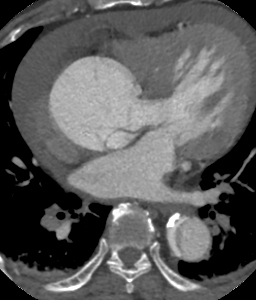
CT angiography of the chest, axial slice.
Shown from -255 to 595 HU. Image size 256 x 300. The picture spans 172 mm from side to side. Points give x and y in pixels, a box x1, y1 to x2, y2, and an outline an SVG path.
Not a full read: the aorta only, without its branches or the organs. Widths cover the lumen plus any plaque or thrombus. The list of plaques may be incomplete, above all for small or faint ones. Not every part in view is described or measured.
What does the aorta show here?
[{"segment": "descending aorta", "location": "outline M177 213H189L193 215L207 229L209 242L200 257L187 259L177 256L167 241L165 237V225L167 221Z", "finding": "dissection, with two lumens", "size": "34 x 28 mm", "true lumen": "(x=172, y=233), on the right side", "false lumen": "outline M192 216L198 219L207 229L209 242L200 257L187 259L183 257L182 250L178 243V229L184 220Z, along the left wall, about 260 HU", "calcified plaque": "(x=170, y=223), on the right anterior side"}]